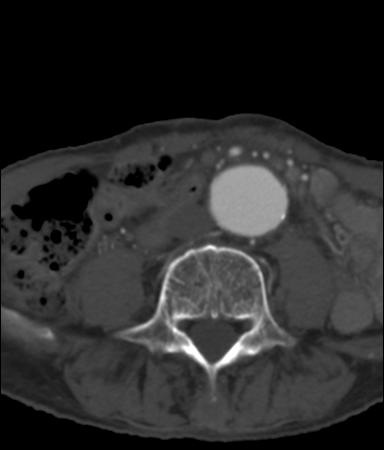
CT angiogram of the abdomen, axial slice.
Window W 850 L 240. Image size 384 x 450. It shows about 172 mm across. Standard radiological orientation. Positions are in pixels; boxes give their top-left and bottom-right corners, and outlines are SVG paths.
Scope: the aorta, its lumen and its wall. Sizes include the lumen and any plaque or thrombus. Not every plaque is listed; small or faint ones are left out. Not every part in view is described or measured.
FINDINGS
Abdominal aorta x1=210 y1=165 x2=287 y2=236: aneurysmal dilatation, 36 x 32 mm. Calcified plaque: (x=282, y=216), on the left posterior side.
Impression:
Aneurysm of the abdominal aorta. Aortic wall calcification.